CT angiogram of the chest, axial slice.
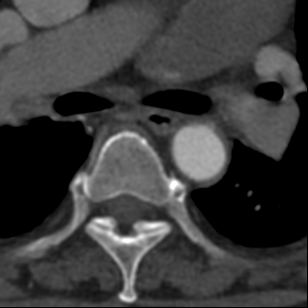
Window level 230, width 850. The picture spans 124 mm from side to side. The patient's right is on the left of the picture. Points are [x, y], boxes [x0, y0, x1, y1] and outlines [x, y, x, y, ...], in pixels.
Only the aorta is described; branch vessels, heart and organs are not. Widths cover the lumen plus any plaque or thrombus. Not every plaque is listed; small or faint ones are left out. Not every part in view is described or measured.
Findings:
Descending thoracic aorta outline [192, 117, 215, 120, 229, 142, 226, 162, 209, 179, 195, 179, 185, 174, 177, 166, 173, 155, 173, 139, 183, 124]: single lumen, without aneurysm or stenosis, measuring 26 by 23 mm. Patent lumen: about 360 HU. Non-calcified plaque or thrombus: outline [192, 117, 207, 117, 219, 124, 229, 142, 228, 156, 222, 141, 207, 124, 183, 125], on the left anterior side.
Summary:
No aneurysm, dissection or stenosis here. Atherosclerosis, with non-calcified plaque or thrombus.